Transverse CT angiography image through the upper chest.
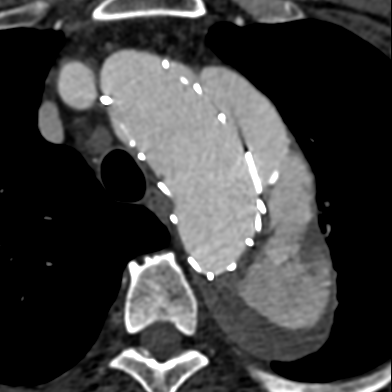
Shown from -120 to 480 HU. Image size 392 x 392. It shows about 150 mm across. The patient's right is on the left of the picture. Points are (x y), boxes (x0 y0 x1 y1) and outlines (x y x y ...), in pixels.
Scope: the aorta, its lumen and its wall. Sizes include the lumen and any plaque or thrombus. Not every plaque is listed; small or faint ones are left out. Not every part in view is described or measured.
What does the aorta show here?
Aortic arch: outline (121 50 147 52 192 71 225 68 261 94 281 119 310 174 317 234 330 254 337 296 333 324 312 349 289 357 256 354 213 317 194 280 191 251 178 233 168 185 115 133 110 119 99 74)
- finding: aneurysm with dissection
- size: seen along its length, about 52 mm in width
- true lumen: (197 161), about 280 HU
- false lumen: outline (205 68 239 75 270 103 288 149 310 174 312 215 295 241 295 256 306 267 301 276 314 278 322 261 329 281 323 310 310 326 282 326 240 294 250 268 266 257 264 247 276 229 252 154 233 117 203 82), near 240 HU
- non-calcified plaque or thrombus: outline (263 215 270 217 274 236 240 287 246 303 272 322 298 329 318 319 330 284 337 296 328 333 296 356 263 356 241 345 219 326 194 280 202 270 210 281 235 271 261 232); (293 148); outline (312 205 317 213 317 236 330 254 332 281 328 279 329 268 324 264 324 259 314 262 318 269 313 276 305 272 310 264 300 263 296 255 299 234 313 215)
Bright stent struts ring the lumen.